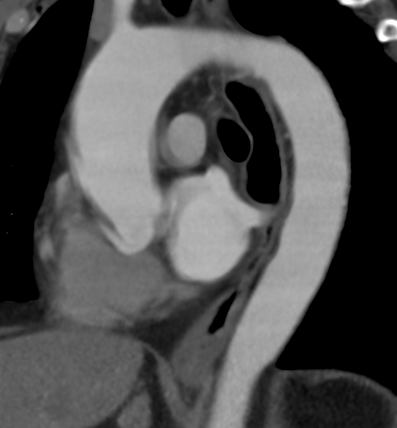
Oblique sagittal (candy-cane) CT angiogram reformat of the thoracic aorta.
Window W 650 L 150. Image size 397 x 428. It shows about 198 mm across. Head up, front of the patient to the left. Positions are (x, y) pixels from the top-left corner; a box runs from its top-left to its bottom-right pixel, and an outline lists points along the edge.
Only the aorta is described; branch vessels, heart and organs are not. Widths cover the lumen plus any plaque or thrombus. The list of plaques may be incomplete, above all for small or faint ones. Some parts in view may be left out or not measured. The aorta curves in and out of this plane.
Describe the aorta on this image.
Aorta from the ascending part to the descending thoracic part: (75, 10)-(345, 427)
- finding: mild dilatation in the ascending part and in the arch
- size: up to about 40 mm wide on this picture